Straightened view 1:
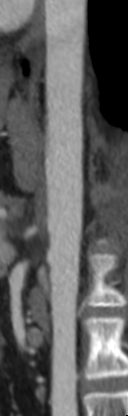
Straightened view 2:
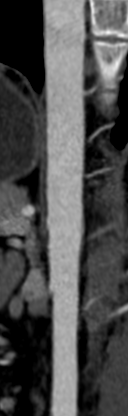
CT angiogram: the aorta straightened along its center line, two perpendicular views.
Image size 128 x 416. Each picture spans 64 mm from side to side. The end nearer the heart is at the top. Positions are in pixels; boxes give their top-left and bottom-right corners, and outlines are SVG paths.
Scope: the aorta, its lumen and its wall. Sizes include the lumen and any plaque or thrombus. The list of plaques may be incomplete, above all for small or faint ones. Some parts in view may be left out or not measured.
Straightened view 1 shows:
Aorta from the descending thoracic part to the abdominal part x1=45 y1=0 x2=84 y2=415: normal, greatest width here about 19 mm.
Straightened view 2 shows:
Aorta from the descending thoracic part to the abdominal part x1=44 y1=0 x2=84 y2=415: normal, up to about 19 mm wide on this picture.
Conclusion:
Normal aorta here.